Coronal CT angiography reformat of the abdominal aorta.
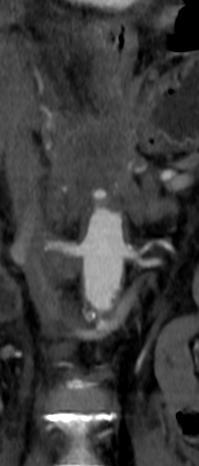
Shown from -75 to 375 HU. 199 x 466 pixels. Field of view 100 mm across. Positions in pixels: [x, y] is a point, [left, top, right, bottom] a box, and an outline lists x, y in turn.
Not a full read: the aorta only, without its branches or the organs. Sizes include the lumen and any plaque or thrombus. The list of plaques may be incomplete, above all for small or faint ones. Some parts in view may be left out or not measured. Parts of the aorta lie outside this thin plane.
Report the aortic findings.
Abdominal aorta: outline [93, 203, 115, 203, 118, 206, 119, 217, 131, 244, 131, 254, 121, 261, 118, 289, 114, 291, 114, 296, 119, 298, 117, 309, 115, 314, 106, 314, 102, 321, 92, 321, 85, 312, 79, 309, 80, 298, 86, 297, 82, 220, 88, 216, 89, 207]
- finding: not aneurysmal, dissected or narrowed
- size: greatest width here about 22 mm
- patent lumen: outline [97, 209, 104, 209, 118, 215, 121, 239, 131, 251, 122, 258, 118, 287, 114, 291, 114, 296, 110, 298, 108, 308, 97, 308, 86, 296, 83, 241, 87, 237, 91, 218], about 220 HU
- non-calcified wall material: [85, 305]; [110, 311]; [112, 208]